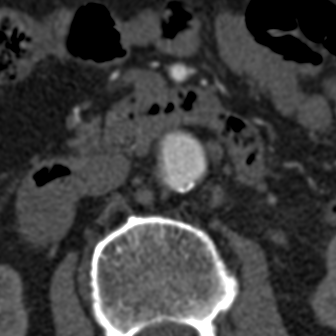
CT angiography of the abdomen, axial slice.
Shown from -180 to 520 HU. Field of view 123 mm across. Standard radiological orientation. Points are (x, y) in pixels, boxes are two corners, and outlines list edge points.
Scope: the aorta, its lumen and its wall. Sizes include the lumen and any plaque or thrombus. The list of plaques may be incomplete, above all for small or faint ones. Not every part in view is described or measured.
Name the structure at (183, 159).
Contrast-filled lumen of the abdominal aorta.
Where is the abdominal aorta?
Outline (168, 134) (187, 134) (204, 152) (204, 171) (185, 193) (178, 193) (165, 180) (161, 141).
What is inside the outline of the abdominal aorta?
Contrast-filled lumen: about 270 HU. Wall calcification: (190, 185), on the posterior side.
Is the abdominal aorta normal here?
Single lumen, without aneurysm or stenosis.
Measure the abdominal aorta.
Short axis about 16 mm (oblique cut).